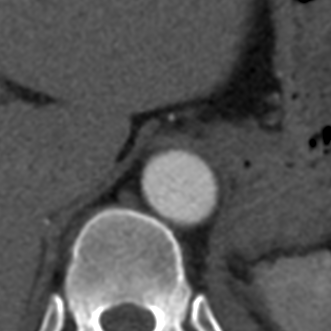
CT angiogram of the aorta, axial slice.
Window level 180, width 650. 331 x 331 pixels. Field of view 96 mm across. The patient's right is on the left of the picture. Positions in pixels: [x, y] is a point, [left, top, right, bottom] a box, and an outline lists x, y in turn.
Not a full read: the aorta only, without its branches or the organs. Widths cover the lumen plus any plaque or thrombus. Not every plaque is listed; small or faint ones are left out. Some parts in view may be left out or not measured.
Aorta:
Aorta [146, 153, 211, 219]: normal, measuring 21 by 19 mm.
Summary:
Normal aorta here.